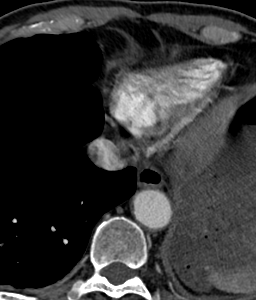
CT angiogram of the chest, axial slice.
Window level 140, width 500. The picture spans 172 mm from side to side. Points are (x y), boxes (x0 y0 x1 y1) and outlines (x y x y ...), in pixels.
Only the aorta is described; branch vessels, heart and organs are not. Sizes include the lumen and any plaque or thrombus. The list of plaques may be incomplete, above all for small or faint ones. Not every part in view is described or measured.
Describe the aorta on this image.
Descending aorta: (135 191 170 227)
- finding: single lumen, without aneurysm or stenosis
- size: about 25 mm across
- contrast-filled lumen: near 220 HU